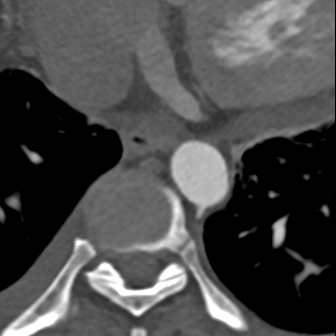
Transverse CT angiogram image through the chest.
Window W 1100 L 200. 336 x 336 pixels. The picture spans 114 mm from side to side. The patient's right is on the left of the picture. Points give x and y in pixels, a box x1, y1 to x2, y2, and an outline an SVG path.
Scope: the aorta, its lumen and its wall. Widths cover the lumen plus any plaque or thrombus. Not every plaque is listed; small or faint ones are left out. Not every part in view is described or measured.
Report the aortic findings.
Descending aorta: outline M189 140L213 145L228 172L226 196L206 208H198L171 177V156L180 143Z
- finding: normal
- size: about 18 mm wide, cut at a slant